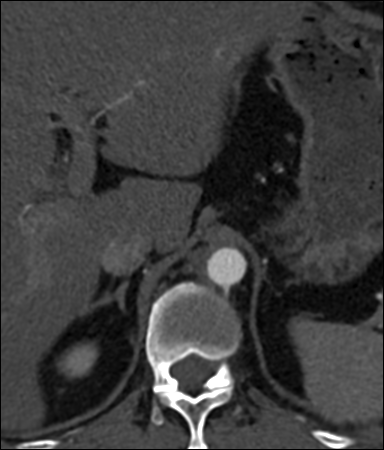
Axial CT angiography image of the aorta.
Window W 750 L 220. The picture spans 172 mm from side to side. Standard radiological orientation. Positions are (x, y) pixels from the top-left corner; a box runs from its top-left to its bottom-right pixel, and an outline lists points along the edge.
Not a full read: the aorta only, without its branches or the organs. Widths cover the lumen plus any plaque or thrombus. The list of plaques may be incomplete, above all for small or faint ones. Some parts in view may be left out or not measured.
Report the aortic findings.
Aorta: (194, 240)-(243, 287)
- finding: single lumen, without aneurysm or stenosis
- size: 23 x 21 mm
- patent lumen: outline (221, 249) (234, 249) (243, 259) (242, 275) (229, 285) (219, 284) (209, 275) (209, 260), along the left wall, about 340 HU
- non-calcified plaque or thrombus: outline (212, 240) (221, 240) (229, 245) (229, 248) (218, 249) (207, 260) (207, 274) (218, 287) (202, 282) (194, 268) (195, 252), on the right side, about 50 HU